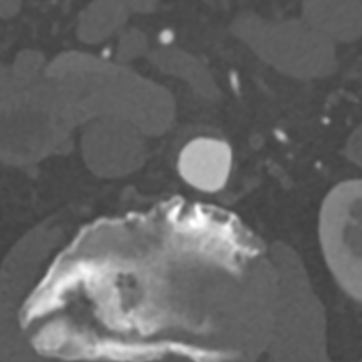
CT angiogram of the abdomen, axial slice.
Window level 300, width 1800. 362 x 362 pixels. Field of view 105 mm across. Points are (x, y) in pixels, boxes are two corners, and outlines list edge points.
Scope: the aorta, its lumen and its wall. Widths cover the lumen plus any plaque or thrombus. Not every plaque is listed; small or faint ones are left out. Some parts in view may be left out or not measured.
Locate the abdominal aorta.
(171, 129)-(230, 192).
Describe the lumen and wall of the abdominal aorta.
Patent lumen: outline (198, 137) (216, 138) (230, 145) (228, 178) (216, 192) (195, 188) (178, 173) (178, 155). Non-calcified wall material: (185, 139), along the right anterior wall, about 30 HU.
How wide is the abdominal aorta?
Measuring 20 by 17 mm.
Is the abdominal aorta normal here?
Not aneurysmal, dissected or narrowed.